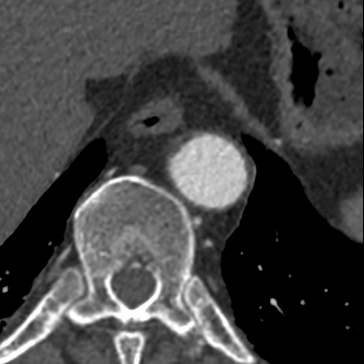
Transverse CT angiogram image through the chest.
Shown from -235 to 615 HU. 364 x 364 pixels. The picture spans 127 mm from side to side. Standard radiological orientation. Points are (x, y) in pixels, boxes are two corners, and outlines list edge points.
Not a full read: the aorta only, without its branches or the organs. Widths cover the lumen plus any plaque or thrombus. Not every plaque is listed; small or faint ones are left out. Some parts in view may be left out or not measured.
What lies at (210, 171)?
Patent lumen of the descending thoracic aorta.
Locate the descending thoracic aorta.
(171, 136)-(245, 206).
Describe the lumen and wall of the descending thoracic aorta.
Patent lumen: near 410 HU.
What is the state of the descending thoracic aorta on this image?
Not aneurysmal, dissected or narrowed.
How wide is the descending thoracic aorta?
Diameter about 25 mm.